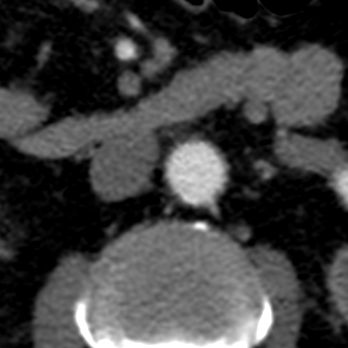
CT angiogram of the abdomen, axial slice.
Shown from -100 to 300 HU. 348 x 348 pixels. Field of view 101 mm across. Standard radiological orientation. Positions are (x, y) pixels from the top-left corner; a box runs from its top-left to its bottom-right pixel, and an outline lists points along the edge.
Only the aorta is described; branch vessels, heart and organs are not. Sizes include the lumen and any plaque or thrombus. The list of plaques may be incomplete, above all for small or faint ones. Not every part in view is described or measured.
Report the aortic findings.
Abdominal aorta outline (183, 140) (207, 140) (225, 158) (225, 182) (208, 201) (183, 201) (164, 182) (166, 154): single lumen, without aneurysm or stenosis, measuring 19 by 18 mm. Lumen: (195, 171).